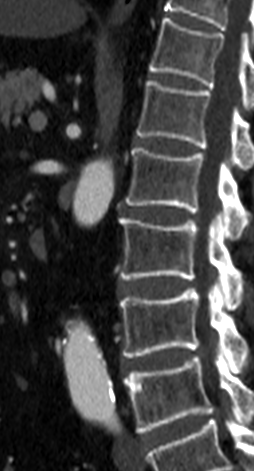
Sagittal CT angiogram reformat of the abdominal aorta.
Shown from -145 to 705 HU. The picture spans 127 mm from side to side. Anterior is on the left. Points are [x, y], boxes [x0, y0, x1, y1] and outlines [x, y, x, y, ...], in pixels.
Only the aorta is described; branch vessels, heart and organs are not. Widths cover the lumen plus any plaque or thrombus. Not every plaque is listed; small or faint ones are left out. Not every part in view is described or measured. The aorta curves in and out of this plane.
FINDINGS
Abdominal aorta outline [95, 161, 110, 161, 112, 194, 107, 209, 98, 220, 93, 223, 81, 223, 74, 212, 74, 196, 83, 169]: single lumen, without aneurysm or stenosis, cut off-center by this plane.
Abdominal aorta outline [69, 323, 82, 323, 97, 336, 95, 345, 101, 350, 101, 357, 106, 365, 105, 369, 114, 385, 116, 404, 113, 412, 117, 420, 89, 420, 74, 405, 65, 366, 66, 344, 62, 342, 62, 336]: no aneurysm, dissection or stenosis, up to about 22 mm wide on this picture. Calcified plaque: [91, 338]; [112, 396].
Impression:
No aneurysm, dissection or stenosis here. Calcified plaque.